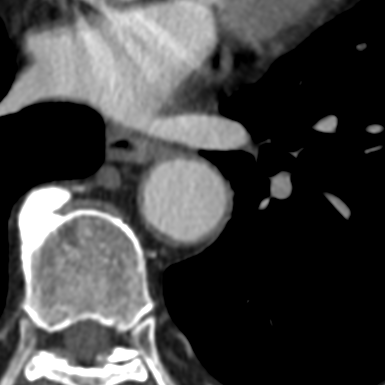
Axial CT angiogram image of the chest.
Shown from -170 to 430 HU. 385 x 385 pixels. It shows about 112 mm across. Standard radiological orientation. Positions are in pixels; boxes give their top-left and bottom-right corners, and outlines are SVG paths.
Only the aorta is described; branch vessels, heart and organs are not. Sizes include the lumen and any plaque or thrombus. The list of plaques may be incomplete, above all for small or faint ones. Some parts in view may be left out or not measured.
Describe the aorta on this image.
Descending thoracic aorta outline M164 160L203 162L225 188V209L220 219L197 239H173L143 214V186L150 172Z: not aneurysmal, dissected or narrowed, about 24 mm across. Contrast-filled lumen: about 240 HU.